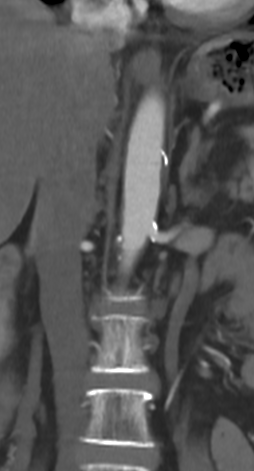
CT angiography of the abdomen, coronal view.
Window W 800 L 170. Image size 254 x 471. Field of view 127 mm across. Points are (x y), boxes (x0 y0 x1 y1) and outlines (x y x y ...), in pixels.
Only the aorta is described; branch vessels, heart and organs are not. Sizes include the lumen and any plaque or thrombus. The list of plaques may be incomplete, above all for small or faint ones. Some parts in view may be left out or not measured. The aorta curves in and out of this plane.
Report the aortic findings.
Abdominal aorta: outline (150 99 160 105 163 123 160 148 166 153 168 163 157 173 152 217 155 223 151 233 133 253 128 253 125 242 119 241 118 237 124 232 129 142 140 109)
- finding: not aneurysmal, dissected or narrowed
- size: greatest width here about 17 mm
- wall calcification: (154 224); (166 161)